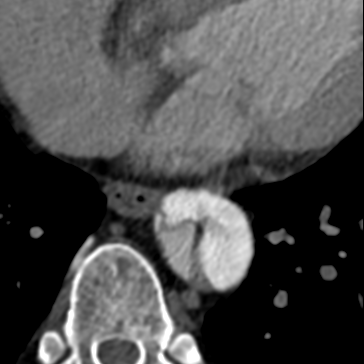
CT angiography of the chest, axial slice.
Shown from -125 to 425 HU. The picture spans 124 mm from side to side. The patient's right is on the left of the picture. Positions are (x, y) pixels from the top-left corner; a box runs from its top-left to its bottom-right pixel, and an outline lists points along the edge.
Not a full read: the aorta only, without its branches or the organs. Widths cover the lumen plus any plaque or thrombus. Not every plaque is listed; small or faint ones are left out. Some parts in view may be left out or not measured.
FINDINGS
Descending thoracic aorta outline (177, 190) (208, 190) (243, 213) (251, 233) (251, 258) (235, 284) (223, 290) (199, 290) (187, 284) (169, 262) (165, 244) (155, 229) (155, 216) (163, 205) (163, 198): dissected, with a true and a false lumen, about 30 mm wide, cut at a slant. True lumen: outline (185, 224) (193, 225) (187, 278) (169, 262) (160, 237) (162, 232) (173, 232), on the right side. False lumen: outline (177, 190) (208, 190) (243, 213) (251, 233) (251, 258) (235, 284) (214, 288) (200, 268) (198, 246) (208, 218) (193, 221) (185, 215) (166, 215) (163, 211) (163, 198), along the left anterior wall, near 310 HU. Non-calcified plaque or thrombus: (198, 280), on the posterior side, near 70 HU.
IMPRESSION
Dissection of the descending thoracic aorta.